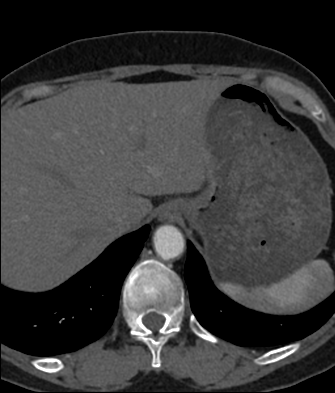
CT angiography of the chest, axial slice.
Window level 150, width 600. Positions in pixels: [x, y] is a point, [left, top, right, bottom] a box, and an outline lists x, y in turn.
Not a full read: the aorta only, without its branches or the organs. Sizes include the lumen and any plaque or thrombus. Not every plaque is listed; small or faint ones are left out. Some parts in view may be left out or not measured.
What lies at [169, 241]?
Lumen of the descending aorta.
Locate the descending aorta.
Outline [163, 225, 172, 225, 175, 227, 181, 233, 184, 240, 182, 251, 177, 256, 169, 258, 168, 260, 165, 260, 157, 254, 155, 243, 153, 241, 157, 229].
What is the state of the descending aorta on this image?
No aneurysm, dissection or stenosis.
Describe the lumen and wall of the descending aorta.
Lumen: near 260 HU.